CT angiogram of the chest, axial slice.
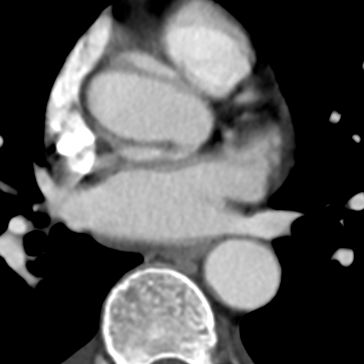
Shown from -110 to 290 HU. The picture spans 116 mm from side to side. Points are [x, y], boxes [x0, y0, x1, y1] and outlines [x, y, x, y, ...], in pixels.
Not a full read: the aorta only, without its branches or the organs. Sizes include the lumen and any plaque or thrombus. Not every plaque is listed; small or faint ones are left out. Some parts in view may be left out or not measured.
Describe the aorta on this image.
Proximal ascending aorta: outline [142, 71, 159, 71, 193, 84, 208, 105, 206, 126, 178, 156, 157, 156, 132, 146, 112, 128, 106, 116, 110, 91, 128, 73]
- finding: no aneurysm, dissection or stenosis
- size: about 26 mm wide, cut at a slant
Descending aorta: outline [226, 241, 249, 241, 264, 247, 275, 262, 275, 290, 256, 307, 230, 305, 207, 280, 207, 260]
- finding: not aneurysmal, dissected or narrowed
- size: 24 x 21 mm